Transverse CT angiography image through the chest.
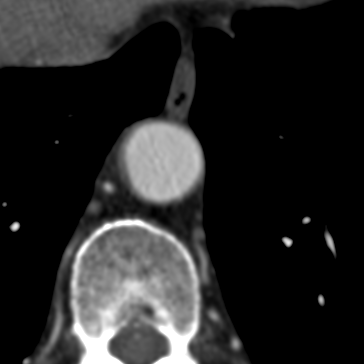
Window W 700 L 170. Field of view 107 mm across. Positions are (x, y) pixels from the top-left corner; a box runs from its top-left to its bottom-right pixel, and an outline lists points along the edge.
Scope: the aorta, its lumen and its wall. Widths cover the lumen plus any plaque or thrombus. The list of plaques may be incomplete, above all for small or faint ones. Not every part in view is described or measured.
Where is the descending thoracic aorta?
(120, 122)-(201, 201).
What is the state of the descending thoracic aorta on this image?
No aneurysm, dissection or stenosis.
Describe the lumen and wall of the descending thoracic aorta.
Patent lumen: near 310 HU.
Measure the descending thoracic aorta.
Diameter about 24 mm.